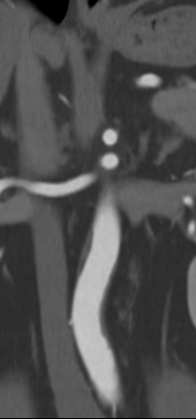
Coronal CT angiography reformat of the abdominal aorta.
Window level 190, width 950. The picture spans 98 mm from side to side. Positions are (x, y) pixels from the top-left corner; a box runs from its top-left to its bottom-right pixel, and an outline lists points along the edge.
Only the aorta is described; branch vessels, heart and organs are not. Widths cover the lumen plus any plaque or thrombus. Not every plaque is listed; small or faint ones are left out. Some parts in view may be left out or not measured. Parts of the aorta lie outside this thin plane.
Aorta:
Abdominal aorta outline (103, 205) (111, 205) (118, 232) (115, 261) (98, 309) (100, 333) (112, 356) (115, 377) (112, 399) (101, 394) (93, 381) (72, 322) (84, 247): not aneurysmal, dissected or narrowed, greatest width here about 16 mm. Non-calcified plaque or thrombus: outline (90, 236) (92, 237) (91, 248) (83, 270) (80, 272) (78, 270) (84, 258) (84, 247), about 40 HU.
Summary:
No aneurysm, dissection or stenosis here. Atherosclerosis, with non-calcified plaque or thrombus.